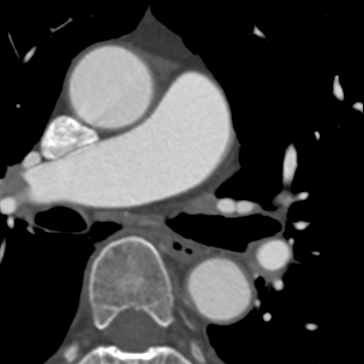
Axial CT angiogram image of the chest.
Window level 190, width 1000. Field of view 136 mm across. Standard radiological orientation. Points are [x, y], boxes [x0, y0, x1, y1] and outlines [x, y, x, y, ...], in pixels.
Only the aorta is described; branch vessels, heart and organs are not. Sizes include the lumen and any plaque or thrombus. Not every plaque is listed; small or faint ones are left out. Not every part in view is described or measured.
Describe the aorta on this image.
Proximal ascending aorta [70, 47, 151, 127]: single lumen, without aneurysm or stenosis, 31 x 30 mm.
Descending aorta [190, 259, 255, 324]: single lumen, without aneurysm or stenosis, measuring 26 by 25 mm. Contrast-filled lumen: outline [208, 261, 231, 262, 243, 275, 248, 288, 248, 302, 226, 319, 215, 319, 202, 313, 190, 292, 192, 273]. Non-calcified plaque or thrombus: outline [239, 263, 250, 272, 255, 282, 253, 306, 242, 319, 232, 324, 208, 322, 209, 317, 226, 320, 235, 316, 249, 302, 249, 288, 237, 267], along the left posterior wall, near 80 HU.